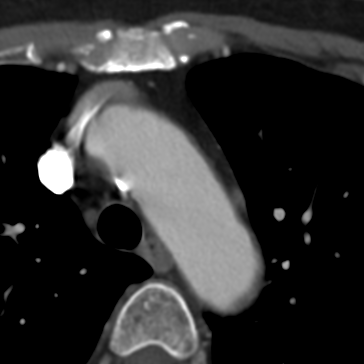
Transverse CT angiography image through the upper chest.
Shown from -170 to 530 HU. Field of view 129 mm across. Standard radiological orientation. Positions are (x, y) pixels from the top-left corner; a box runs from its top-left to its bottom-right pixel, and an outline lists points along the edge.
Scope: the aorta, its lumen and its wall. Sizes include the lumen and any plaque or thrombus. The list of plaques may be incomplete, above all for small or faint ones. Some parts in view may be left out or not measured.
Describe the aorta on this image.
Aortic arch: outline (121, 108) (150, 112) (179, 131) (205, 163) (228, 201) (234, 219) (249, 237) (255, 259) (253, 277) (226, 306) (218, 306) (197, 293) (140, 205) (89, 156) (91, 144)
- finding: no aneurysm, dissection or stenosis
- size: seen along its length, about 29 mm in width
- wall calcification: (121, 186)